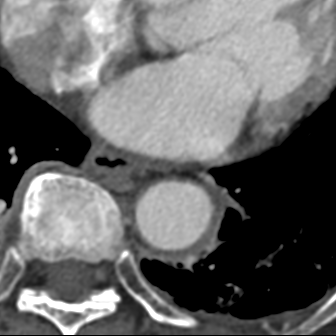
CT angiogram of the chest, axial slice.
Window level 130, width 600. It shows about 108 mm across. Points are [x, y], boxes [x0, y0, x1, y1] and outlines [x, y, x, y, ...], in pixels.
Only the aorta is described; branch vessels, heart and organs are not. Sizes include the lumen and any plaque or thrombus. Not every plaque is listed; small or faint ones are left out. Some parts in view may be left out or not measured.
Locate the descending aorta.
Outline [159, 182, 189, 182, 199, 186, 210, 199, 212, 214, 208, 226, 186, 248, 156, 248, 142, 236, 136, 224, 138, 199].
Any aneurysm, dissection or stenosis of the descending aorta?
Not aneurysmal, dissected or narrowed.
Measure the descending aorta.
Measuring 25 by 22 mm.
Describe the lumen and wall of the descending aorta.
Patent lumen: about 250 HU.